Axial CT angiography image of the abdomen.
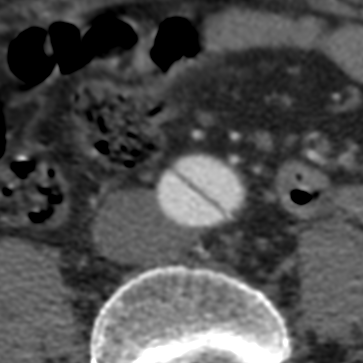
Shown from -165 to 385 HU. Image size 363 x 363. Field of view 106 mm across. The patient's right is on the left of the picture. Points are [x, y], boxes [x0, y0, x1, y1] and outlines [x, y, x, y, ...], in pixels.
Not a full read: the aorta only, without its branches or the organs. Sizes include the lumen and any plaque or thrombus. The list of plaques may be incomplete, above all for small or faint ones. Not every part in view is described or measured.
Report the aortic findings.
Abdominal aorta [160, 160, 239, 223]: dissection, with two lumens, 23 x 19 mm. True lumen: outline [167, 174, 173, 174, 219, 211, 219, 219, 188, 223, 169, 214, 160, 198, 162, 179], along the right posterior wall, near 250 HU. False lumen: [217, 182], on the left anterior side, near 240 HU.